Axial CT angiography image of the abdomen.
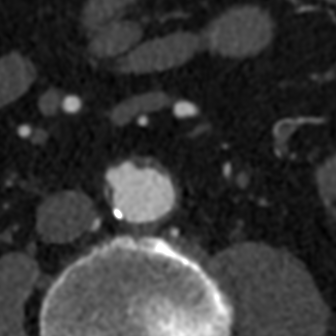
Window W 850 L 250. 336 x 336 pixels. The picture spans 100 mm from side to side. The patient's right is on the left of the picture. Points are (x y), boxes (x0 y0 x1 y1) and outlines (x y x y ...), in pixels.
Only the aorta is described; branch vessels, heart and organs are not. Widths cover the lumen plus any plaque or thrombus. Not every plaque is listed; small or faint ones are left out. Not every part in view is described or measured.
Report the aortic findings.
[{"segment": "abdominal aorta", "location": "(106 160 179 224)", "finding": "single lumen, without aneurysm or stenosis", "size": "measuring 23 by 19 mm", "patent lumen": "outline (124 163 137 171 153 169 161 178 164 175 170 179 174 199 163 215 147 222 131 222 124 217 117 192 106 177 111 169), about 380 HU", "non-calcified wall material": "outline (133 160 155 160 167 171 164 174 153 168 137 170 131 164), on the anterior side, about 60 HU", "calcified plaque": "(117 213), on the right posterior side"}]